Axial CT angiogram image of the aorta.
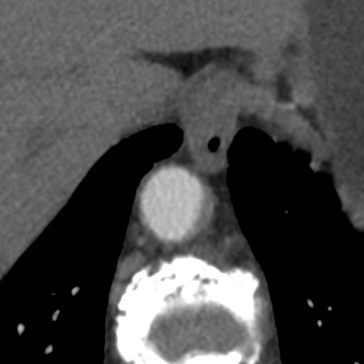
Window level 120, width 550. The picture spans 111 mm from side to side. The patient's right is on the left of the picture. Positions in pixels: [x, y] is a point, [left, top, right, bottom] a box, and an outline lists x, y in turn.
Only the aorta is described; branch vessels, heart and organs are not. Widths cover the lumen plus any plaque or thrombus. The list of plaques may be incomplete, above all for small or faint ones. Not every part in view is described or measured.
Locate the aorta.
[141, 167, 202, 241].
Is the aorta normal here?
Not aneurysmal, dissected or narrowed.
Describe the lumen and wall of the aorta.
Patent lumen: about 240 HU.
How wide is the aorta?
23 x 19 mm.